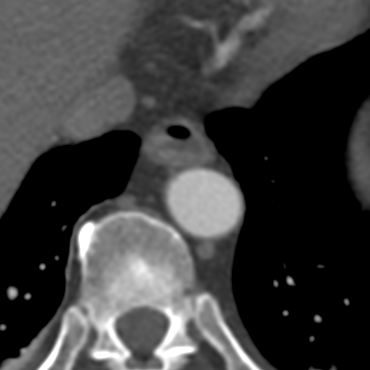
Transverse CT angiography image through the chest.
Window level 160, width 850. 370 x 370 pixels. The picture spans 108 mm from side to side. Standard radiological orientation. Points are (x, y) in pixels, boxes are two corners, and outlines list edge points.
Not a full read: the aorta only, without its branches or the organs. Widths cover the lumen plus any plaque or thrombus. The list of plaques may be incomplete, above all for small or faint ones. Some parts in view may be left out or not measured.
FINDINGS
Descending thoracic aorta (169, 170)-(237, 233): no aneurysm, dissection or stenosis, measuring 21 by 18 mm.
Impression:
No aneurysm, dissection or stenosis here.